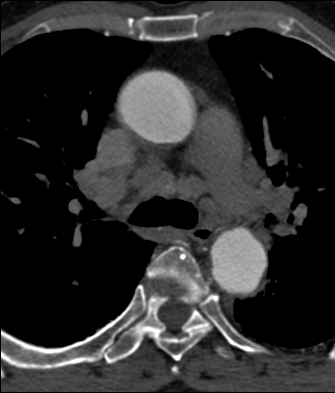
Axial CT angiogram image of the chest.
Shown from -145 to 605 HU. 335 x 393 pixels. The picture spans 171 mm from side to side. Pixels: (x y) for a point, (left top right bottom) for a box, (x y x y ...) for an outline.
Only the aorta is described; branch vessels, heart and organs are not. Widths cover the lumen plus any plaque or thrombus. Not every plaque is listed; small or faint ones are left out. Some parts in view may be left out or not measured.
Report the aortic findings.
Ascending aorta outline (146 73 166 73 174 77 186 90 192 108 192 116 188 128 177 139 149 139 126 121 121 109 122 90 135 77): borderline in width, below aneurysm size; no dissection or stenosis, measuring 39 by 34 mm.
Descending aorta outline (235 229 247 231 264 252 265 266 253 289 248 291 228 290 215 278 214 274 212 248 224 233 232 232): no aneurysm, dissection or stenosis, diameter about 30 mm. Lumen: about 340 HU.